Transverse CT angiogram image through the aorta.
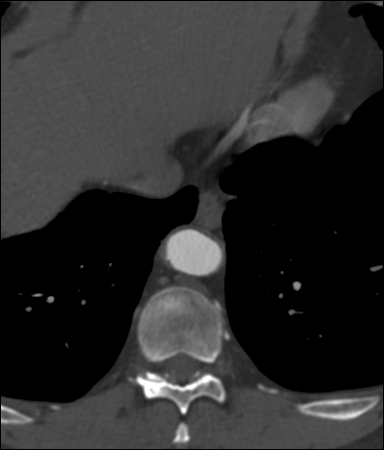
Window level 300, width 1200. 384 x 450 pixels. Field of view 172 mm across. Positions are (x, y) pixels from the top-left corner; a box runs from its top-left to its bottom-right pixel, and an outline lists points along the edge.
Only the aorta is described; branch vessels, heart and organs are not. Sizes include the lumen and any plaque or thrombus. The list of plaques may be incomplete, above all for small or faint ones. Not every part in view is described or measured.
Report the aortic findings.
Aorta: (168, 231)-(219, 273)
- finding: not aneurysmal, dissected or narrowed
- size: about 18 mm wide, cut at a slant